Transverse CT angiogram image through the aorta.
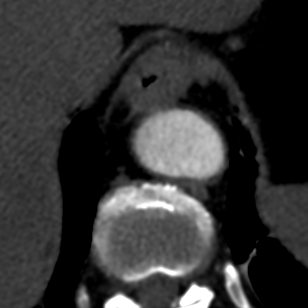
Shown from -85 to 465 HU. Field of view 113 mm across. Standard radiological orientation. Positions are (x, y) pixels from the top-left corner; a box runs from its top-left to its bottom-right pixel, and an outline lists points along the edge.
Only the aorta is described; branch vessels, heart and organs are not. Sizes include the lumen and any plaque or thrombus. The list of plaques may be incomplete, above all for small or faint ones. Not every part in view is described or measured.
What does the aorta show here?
Aorta (136, 109)-(219, 178): not aneurysmal, dissected or narrowed, short axis about 25 mm (oblique cut).